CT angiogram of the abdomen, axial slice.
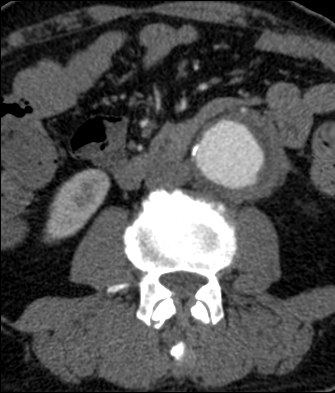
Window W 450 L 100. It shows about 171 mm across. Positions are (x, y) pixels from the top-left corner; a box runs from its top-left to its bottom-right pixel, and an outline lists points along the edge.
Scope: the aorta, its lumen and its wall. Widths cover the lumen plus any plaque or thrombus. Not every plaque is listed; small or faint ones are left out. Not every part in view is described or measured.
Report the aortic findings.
[{"segment": "abdominal aorta", "location": "(193, 111)-(285, 203)", "finding": "aneurysmal dilatation", "size": "about 47 mm across", "contrast-filled lumen": "outline (221, 121) (231, 121) (244, 126) (262, 152) (262, 163) (251, 184) (231, 188) (211, 180) (198, 167) (195, 155) (203, 135), near 210 HU", "non-calcified plaque or thrombus": "(272, 155), nearly circumferential", "wall calcification": "(195, 149), on the right side"}]